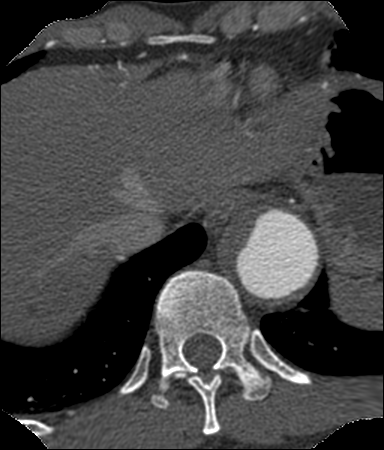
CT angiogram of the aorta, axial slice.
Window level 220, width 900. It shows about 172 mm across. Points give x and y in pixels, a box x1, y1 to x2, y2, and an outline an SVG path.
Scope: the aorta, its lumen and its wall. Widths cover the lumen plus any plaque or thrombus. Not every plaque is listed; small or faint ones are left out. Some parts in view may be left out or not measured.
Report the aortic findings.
Aorta outline M259 209L281 210L294 216L311 234L317 251L315 265L306 281L278 297L257 296L243 290L231 279L224 263V244L228 231L243 215Z: aneurysmal, measuring 42 by 40 mm. Lumen: outline M272 210L292 215L305 225L314 240L317 257L311 275L302 285L282 296L264 297L246 288L237 264L240 252L248 246L257 220Z, about 420 HU. Non-calcified wall material: (x=238, y=236), along the right wall, about 60 HU.